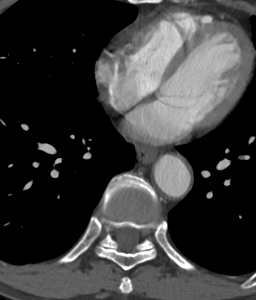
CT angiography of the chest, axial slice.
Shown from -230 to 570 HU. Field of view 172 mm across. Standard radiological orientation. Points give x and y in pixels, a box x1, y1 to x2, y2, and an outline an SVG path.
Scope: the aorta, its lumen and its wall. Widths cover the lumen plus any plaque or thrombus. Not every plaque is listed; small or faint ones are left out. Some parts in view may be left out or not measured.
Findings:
Descending aorta x1=155 y1=155 x2=189 y2=196: no aneurysm, dissection or stenosis, about 22 mm wide, cut at a slant.
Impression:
No aneurysm, dissection or stenosis here.